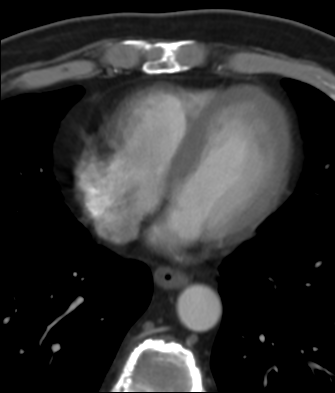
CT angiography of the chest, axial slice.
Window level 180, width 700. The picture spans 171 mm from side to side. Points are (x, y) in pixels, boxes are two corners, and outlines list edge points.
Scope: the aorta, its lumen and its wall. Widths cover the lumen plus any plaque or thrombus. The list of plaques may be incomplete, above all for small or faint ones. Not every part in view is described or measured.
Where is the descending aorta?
(179, 287)-(216, 328).
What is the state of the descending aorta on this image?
Unremarkable.
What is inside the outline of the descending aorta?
Contrast-filled lumen: near 260 HU.
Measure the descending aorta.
22 x 19 mm.